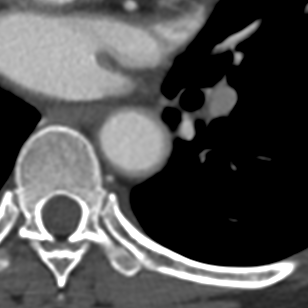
Axial CT angiography image of the chest.
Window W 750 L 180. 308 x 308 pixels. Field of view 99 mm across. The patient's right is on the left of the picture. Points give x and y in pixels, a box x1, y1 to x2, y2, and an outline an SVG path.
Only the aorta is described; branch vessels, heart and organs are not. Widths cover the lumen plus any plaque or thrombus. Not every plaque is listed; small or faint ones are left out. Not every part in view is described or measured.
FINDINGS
Descending thoracic aorta x1=100 y1=111 x2=163 y2=170: no aneurysm, dissection or stenosis, diameter about 20 mm.
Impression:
No aneurysm, dissection or stenosis here.